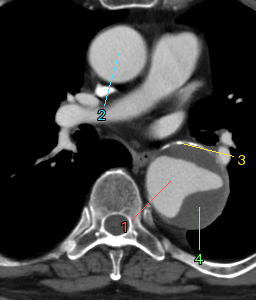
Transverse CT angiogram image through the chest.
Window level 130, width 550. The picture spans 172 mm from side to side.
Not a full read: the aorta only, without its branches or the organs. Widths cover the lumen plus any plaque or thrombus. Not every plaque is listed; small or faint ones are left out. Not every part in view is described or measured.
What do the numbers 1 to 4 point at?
1. Lumen of the descending thoracic aorta.
2. Lumen of the ascending aorta.
3. Calcified plaque in the descending thoracic aorta.
4. Non-calcified wall material in the descending thoracic aorta.
Borderline calibre of the ascending aorta. Aneurysm of the descending thoracic aorta. Calcified and non-calcified wall material.